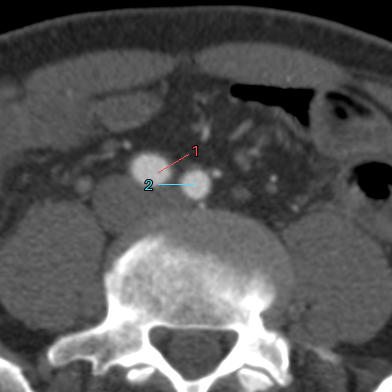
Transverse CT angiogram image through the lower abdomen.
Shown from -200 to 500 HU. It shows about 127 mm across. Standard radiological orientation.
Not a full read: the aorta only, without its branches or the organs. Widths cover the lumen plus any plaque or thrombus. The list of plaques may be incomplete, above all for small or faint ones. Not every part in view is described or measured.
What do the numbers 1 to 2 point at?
1. Patent lumen of the right iliac artery.
2. Patent lumen of the left iliac artery.
No aneurysm, dissection or stenosis here.